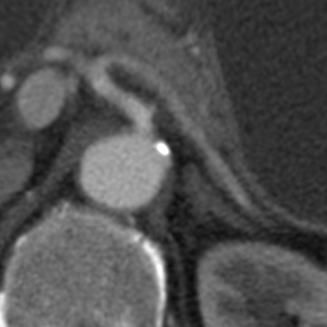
CT angiogram of the aorta, axial slice.
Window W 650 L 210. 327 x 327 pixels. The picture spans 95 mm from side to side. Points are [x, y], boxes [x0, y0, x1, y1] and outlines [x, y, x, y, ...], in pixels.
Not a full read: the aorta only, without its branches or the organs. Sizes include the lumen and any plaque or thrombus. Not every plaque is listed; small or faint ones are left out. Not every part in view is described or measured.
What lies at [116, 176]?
Patent lumen of the aorta.
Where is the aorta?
[81, 123, 177, 209].
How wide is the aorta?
Short axis about 22 mm (oblique cut).
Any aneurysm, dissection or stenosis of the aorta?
Not aneurysmal, dissected or narrowed.
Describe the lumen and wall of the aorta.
Patent lumen: near 290 HU.